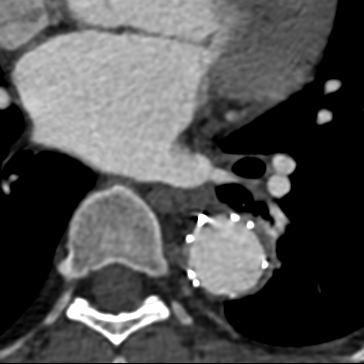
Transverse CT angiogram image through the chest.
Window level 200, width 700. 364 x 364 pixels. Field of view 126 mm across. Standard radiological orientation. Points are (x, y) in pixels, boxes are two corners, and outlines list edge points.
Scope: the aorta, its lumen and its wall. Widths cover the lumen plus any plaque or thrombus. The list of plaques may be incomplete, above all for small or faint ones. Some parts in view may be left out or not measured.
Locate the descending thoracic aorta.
Outline (212, 217) (240, 219) (248, 225) (258, 225) (272, 241) (273, 268) (266, 281) (248, 294) (214, 294) (188, 274) (188, 239).
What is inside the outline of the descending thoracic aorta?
Patent lumen: near 330 HU. Non-calcified plaque or thrombus: (262, 280), on the left posterior side; (264, 240), on the left anterior side. Bright stent struts ring the lumen.
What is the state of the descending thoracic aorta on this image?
Single lumen, without aneurysm or stenosis.
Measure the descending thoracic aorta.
About 29 mm across.